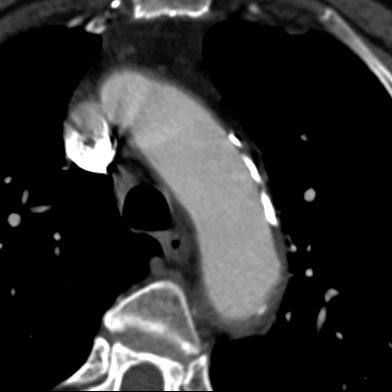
CT angiogram of the upper chest, axial slice.
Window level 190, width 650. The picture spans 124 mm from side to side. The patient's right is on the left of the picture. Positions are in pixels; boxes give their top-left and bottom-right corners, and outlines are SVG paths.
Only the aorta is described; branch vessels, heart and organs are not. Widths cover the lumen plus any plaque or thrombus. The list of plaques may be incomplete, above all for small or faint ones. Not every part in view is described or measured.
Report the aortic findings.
Aortic arch: outline M123 73L175 88L194 101L239 142L241 153L258 171L262 191L279 216L292 278L277 316L257 334L225 338L199 310L193 269L201 243L189 210L133 133L97 116L101 89Z
- finding: not aneurysmal, dissected or narrowed
- size: cut lengthwise, about 29 mm wide
- non-calcified wall material: (x=239, y=327)
- wall calcification: (x=234, y=140); (x=270, y=214)